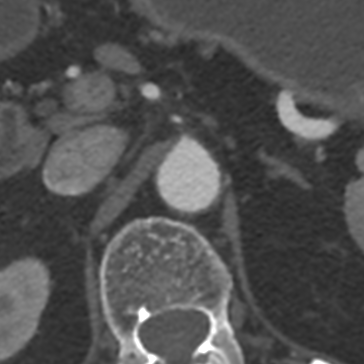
Transverse CT angiography image through the abdomen.
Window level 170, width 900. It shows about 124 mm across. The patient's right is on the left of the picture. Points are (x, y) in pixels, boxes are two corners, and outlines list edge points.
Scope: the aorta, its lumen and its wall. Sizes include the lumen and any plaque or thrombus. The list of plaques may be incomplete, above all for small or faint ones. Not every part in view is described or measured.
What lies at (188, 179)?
Contrast-filled lumen of the abdominal aorta.
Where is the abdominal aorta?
(158, 140)-(218, 210).
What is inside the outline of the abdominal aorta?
Contrast-filled lumen: about 340 HU.
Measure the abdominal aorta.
Measuring 24 by 21 mm.
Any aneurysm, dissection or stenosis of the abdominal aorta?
Single lumen, without aneurysm or stenosis.